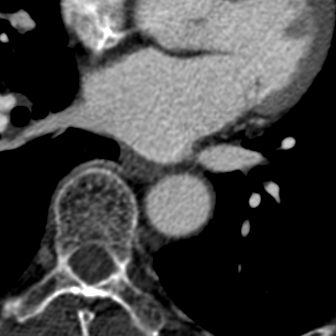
CT angiography of the chest, axial slice.
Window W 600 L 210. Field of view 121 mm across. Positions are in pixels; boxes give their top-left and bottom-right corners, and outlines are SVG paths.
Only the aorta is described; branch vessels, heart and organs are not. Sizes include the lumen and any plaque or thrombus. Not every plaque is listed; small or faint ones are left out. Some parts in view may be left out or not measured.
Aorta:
Descending thoracic aorta outline M174 174L196 178L206 188L209 197L206 217L187 233L160 231L147 212V197L151 189L166 176Z: single lumen, without aneurysm or stenosis, about 22 mm across. Patent lumen: near 280 HU.
Summary:
No aneurysm, dissection or stenosis here.